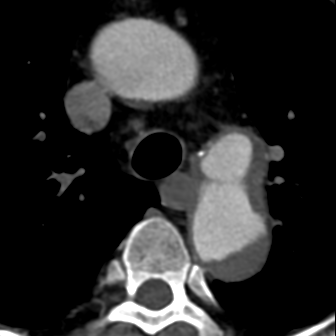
CT angiography of the chest, axial slice.
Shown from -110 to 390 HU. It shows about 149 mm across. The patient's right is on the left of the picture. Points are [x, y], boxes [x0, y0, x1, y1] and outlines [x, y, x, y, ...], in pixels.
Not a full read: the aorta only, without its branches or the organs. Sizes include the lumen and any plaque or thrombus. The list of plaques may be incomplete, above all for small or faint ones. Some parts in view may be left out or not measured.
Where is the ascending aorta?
[92, 20, 196, 100].
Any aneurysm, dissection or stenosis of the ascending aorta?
Slightly wide (borderline), with no dissection or stenosis.
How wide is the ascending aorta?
Short axis about 35 mm (oblique cut).
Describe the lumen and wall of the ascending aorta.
Patent lumen: about 200 HU.
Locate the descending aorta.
[184, 129, 271, 282].
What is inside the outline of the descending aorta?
Patent lumen: outline [235, 133, 244, 135, 252, 146, 249, 165, 240, 182, 250, 209, 258, 215, 264, 232, 259, 232, 255, 238, 250, 238, 239, 249, 232, 250, 219, 260, 203, 260, 195, 249, 194, 216, 203, 186, 209, 185, 212, 179, 204, 173, 201, 162, 213, 144, 223, 136], taking 55% of the vessel's area. Wall thickening: [199, 183]; [214, 139]; [239, 265].
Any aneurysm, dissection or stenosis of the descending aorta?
Non-enhancing thickening of the wall.
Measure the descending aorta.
Cut lengthwise, about 38 mm wide.